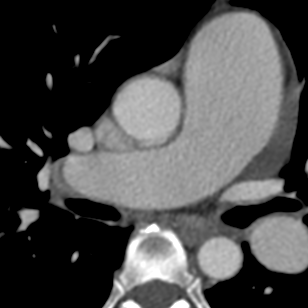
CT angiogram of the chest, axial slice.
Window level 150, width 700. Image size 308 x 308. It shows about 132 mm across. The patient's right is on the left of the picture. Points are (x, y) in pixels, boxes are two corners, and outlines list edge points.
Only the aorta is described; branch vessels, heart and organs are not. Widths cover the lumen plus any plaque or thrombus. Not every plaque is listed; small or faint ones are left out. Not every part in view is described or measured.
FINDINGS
Ascending aorta (116, 77)-(179, 138): normal, 27 x 26 mm. Lumen: about 300 HU.
Descending aorta (201, 240)-(237, 275): unremarkable, about 16 mm across. Lumen: about 310 HU.
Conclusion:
Normal aorta here.